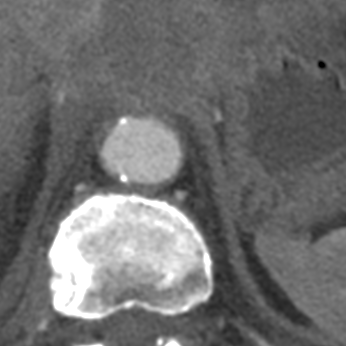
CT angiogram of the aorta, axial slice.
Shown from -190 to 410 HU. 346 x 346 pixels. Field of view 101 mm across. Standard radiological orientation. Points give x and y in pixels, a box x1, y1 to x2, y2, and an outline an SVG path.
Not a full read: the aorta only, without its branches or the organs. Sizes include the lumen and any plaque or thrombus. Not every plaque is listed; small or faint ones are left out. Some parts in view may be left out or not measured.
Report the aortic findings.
Aorta x1=104 y1=118 x2=177 y2=182: single lumen, without aneurysm or stenosis, 22 x 19 mm. Contrast-filled lumen: about 220 HU. Calcified plaque: (x=123, y=121), on the right anterior side; (x=123, y=178), along the right posterior wall.